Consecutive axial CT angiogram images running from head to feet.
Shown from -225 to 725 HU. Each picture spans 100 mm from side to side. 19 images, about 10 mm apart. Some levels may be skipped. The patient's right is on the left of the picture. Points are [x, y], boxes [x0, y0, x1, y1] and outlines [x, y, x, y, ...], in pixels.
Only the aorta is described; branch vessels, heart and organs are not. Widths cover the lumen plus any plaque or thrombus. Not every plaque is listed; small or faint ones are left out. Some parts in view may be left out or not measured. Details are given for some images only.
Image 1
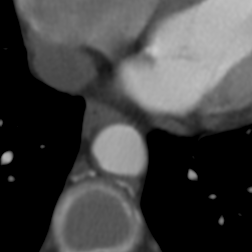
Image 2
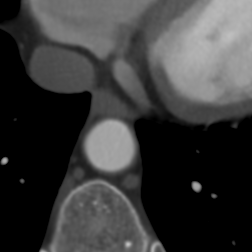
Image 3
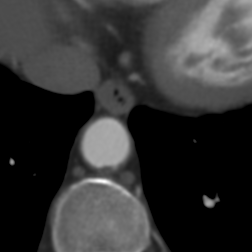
Image 1. Descending aorta outline [116, 123, 129, 125, 136, 130, 143, 144, 143, 168, 136, 175, 120, 175, 104, 170, 93, 153, 93, 142, 98, 134]: single lumen, without aneurysm or stenosis, diameter about 21 mm.
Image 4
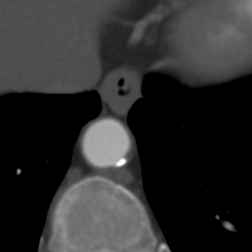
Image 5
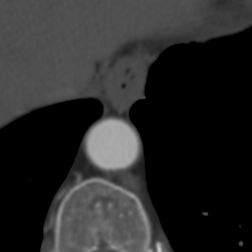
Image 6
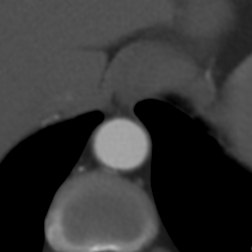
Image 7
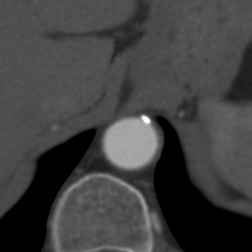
Image 7. Aorta outline [129, 117, 148, 117, 158, 139, 151, 160, 137, 168, 116, 165, 103, 149, 105, 132, 115, 122]: no aneurysm, dissection or stenosis, diameter about 22 mm. Wall calcification: [146, 119], on the left anterior side.
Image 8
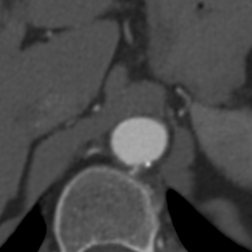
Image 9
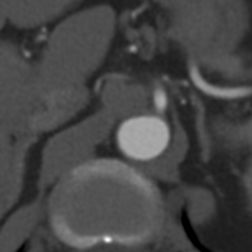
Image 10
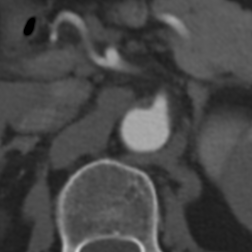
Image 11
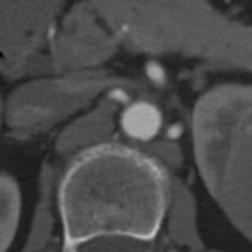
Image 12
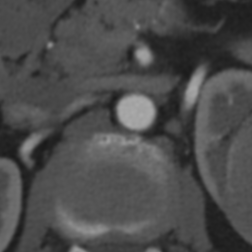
Image 9. Aorta outline [134, 117, 158, 117, 168, 127, 166, 146, 153, 158, 132, 158, 118, 144, 120, 125]: no aneurysm, dissection or stenosis, measuring 21 by 18 mm.
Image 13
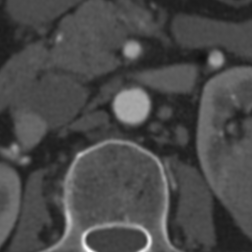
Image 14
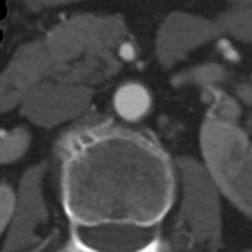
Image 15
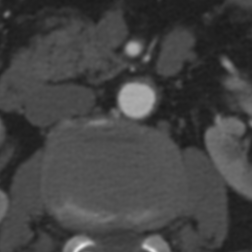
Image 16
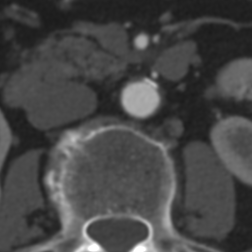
Image 15. Abdominal aorta outline [127, 83, 143, 83, 153, 90, 153, 107, 144, 116, 130, 117, 120, 109, 118, 94]: single lumen, without aneurysm or stenosis, diameter about 15 mm.
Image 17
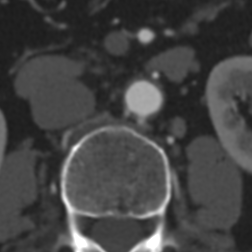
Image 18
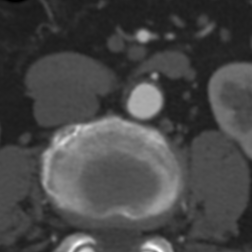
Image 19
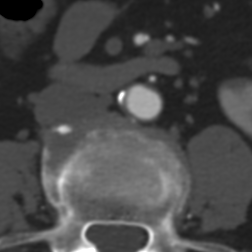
Image 19. Abdominal aorta outline [134, 85, 147, 86, 160, 97, 160, 110, 153, 117, 141, 119, 130, 114, 117, 102, 117, 93, 122, 88]: single lumen, without aneurysm or stenosis, short axis about 13 mm (oblique cut). Wall calcification: [121, 95], along the right wall.
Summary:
No aneurysm, dissection or stenosis on these images. Atherosclerosis, with aortic wall calcification.